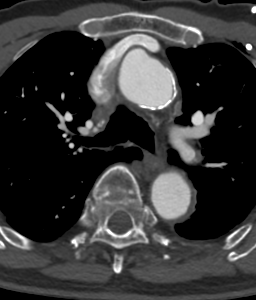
Transverse CT angiogram image through the chest.
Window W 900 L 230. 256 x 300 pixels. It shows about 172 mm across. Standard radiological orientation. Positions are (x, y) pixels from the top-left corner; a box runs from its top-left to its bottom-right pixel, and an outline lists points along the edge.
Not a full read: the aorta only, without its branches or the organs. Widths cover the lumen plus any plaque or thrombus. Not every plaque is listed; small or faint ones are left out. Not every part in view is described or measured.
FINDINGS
Ascending aorta outline (139, 52) (145, 52) (150, 56) (161, 59) (169, 67) (174, 79) (174, 97) (167, 105) (158, 109) (138, 106) (128, 99) (120, 89) (119, 73) (124, 58): borderline in width, below aneurysm size; no dissection or stenosis, about 35 mm wide, cut at a slant. Calcified plaque: (160, 107), along the left posterior wall.
Descending aorta outline (169, 168) (178, 169) (185, 173) (190, 179) (193, 188) (193, 202) (190, 211) (182, 219) (173, 222) (164, 221) (157, 217) (150, 207) (149, 202) (149, 188) (152, 179) (160, 171): not aneurysmal, dissected or narrowed, about 30 mm wide, cut at a slant. Patent lumen: outline (169, 172) (178, 173) (182, 177) (190, 190) (190, 200) (183, 214) (175, 218) (167, 219) (157, 212) (151, 200) (151, 193) (152, 185) (156, 178) (160, 174), about 430 HU. Non-calcified plaque or thrombus: outline (169, 168) (178, 169) (185, 173) (190, 179) (193, 188) (193, 202) (190, 211) (182, 219) (173, 222) (163, 220) (166, 219) (168, 221) (170, 219) (175, 219) (187, 211) (191, 200) (191, 190) (178, 172) (159, 172), on the left side, about 60 HU.
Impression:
Borderline calibre of the ascending aorta. Calcified plaque and non-calcified plaque or thrombus.